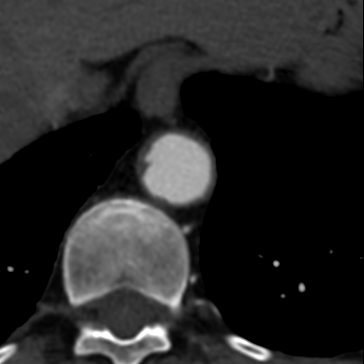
CT angiogram of the chest, axial slice.
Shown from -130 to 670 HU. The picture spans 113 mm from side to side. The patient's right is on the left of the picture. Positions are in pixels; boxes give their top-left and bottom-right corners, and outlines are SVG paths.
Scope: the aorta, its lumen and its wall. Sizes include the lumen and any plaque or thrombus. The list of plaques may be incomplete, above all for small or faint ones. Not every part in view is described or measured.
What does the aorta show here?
Descending aorta x1=138 y1=133 x2=215 y2=205: no aneurysm, dissection or stenosis, diameter about 24 mm. Non-calcified wall material: (x=142, y=166), on the right side.